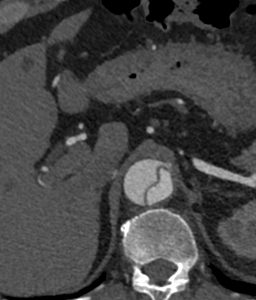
Axial CT angiography image of the aorta.
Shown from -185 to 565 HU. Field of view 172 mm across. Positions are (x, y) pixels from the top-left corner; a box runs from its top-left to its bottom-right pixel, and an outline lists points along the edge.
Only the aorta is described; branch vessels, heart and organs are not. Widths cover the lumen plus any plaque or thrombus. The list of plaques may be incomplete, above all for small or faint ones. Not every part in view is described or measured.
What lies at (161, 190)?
True lumen of the aorta.
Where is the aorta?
(125, 160)-(171, 205).
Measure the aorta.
32 x 30 mm.
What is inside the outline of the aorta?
True lumen: outline (161, 169) (169, 174) (171, 192) (164, 198) (149, 204) (147, 199) (148, 192) (150, 188) (155, 187) (159, 183), along the left posterior wall. False lumen: (140, 176), on the right anterior side, near 280 HU.
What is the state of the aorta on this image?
Dissection.